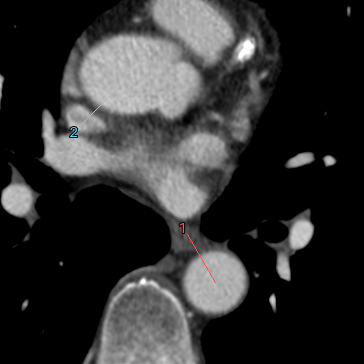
CT angiogram of the chest, axial slice.
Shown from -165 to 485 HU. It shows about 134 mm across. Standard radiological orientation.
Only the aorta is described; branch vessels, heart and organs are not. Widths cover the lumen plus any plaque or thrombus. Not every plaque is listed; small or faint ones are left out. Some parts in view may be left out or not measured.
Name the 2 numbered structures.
1. Lumen of the descending thoracic aorta.
2. Lumen of the proximal ascending aorta.
No aneurysm, dissection or stenosis here.